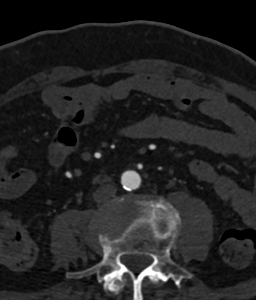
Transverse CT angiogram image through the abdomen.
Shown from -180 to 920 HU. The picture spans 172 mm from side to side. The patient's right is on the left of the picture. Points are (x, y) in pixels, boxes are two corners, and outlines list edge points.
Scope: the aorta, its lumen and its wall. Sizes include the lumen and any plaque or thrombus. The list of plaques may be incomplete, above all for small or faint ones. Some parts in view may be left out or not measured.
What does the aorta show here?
Abdominal aorta outline (127, 170) (135, 171) (140, 177) (139, 186) (131, 191) (127, 191) (121, 184) (121, 175): single lumen, without aneurysm or stenosis, measuring 15 by 13 mm. Lumen: near 550 HU. Calcified plaque: (125, 187), on the right posterior side.